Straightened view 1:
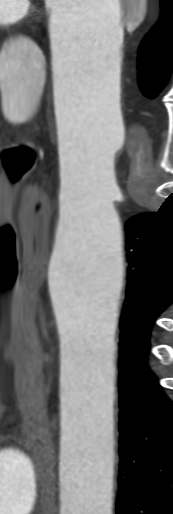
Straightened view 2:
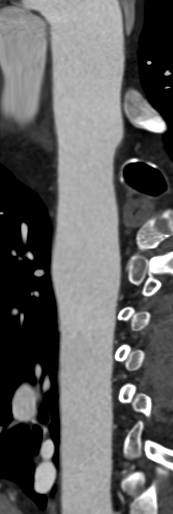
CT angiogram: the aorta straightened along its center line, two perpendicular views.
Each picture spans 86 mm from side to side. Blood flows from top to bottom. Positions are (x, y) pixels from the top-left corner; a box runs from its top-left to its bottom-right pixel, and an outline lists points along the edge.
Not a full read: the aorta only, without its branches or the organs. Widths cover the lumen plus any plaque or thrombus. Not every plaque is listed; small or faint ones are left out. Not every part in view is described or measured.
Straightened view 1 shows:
Aorta from the ascending part to the descending thoracic part (45, 0)-(124, 513): mild dilatation in the descending part.
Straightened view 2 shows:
Aorta from the ascending part to the descending thoracic part outline (22, 0) (117, 0) (121, 11) (124, 58) (119, 105) (122, 135) (112, 155) (120, 264) (110, 374) (109, 501) (112, 513) (62, 513) (62, 337) (52, 276) (60, 179) (53, 110) (51, 30) (38, 10) (20, 5): mildly dilated in the descending part.
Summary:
Mild dilatation of the descending thoracic aorta.